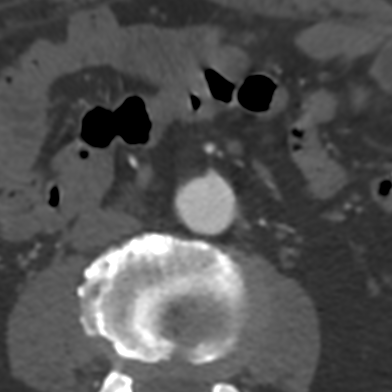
Transverse CT angiogram image through the abdomen.
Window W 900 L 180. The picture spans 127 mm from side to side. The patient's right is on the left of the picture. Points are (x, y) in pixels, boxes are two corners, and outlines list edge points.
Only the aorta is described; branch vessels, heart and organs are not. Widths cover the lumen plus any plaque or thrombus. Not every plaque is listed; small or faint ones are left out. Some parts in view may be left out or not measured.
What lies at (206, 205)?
Lumen of the abdominal aorta.
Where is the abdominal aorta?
(177, 176)-(234, 233).
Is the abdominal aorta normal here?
Single lumen, without aneurysm or stenosis.
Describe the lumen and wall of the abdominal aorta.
Lumen: near 330 HU.
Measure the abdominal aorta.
Diameter about 19 mm.